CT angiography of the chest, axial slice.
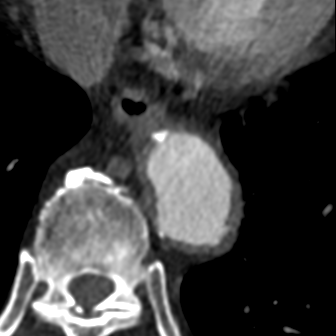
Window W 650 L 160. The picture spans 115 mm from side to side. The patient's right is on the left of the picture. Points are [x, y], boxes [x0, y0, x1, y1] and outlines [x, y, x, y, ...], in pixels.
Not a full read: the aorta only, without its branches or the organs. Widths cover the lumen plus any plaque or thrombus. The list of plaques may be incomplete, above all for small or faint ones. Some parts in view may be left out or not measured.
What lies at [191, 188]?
Patent lumen of the descending thoracic aorta.
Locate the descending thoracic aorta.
[134, 120, 241, 254].
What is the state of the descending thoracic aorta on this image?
Mildly dilated; no dissection or stenosis.
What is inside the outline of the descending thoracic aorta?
Patent lumen: outline [166, 133, 197, 137, 213, 151, 229, 179, 229, 205, 223, 220, 225, 230, 215, 244, 187, 242, 173, 238, 159, 228, 159, 196, 148, 176, 148, 161, 157, 142, 162, 141]. Non-calcified plaque or thrombus: [144, 150], on the right anterior side; [178, 126], on the anterior side; [232, 220], on the left posterior side. Wall calcification: [160, 137], on the right anterior side.
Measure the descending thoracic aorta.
Short axis about 33 mm (oblique cut).